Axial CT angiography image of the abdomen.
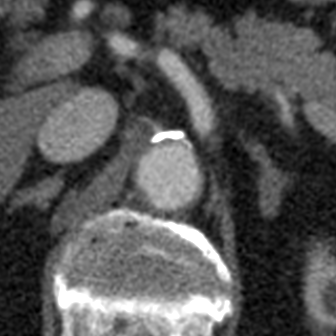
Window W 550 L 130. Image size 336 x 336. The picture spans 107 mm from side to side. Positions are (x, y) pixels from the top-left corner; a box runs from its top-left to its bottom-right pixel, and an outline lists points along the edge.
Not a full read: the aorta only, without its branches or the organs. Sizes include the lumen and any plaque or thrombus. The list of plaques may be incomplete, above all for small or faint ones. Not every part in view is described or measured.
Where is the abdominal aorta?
(139, 129)-(197, 207).
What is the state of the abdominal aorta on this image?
Single lumen, without aneurysm or stenosis.
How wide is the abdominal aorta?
Short axis about 18 mm (oblique cut).
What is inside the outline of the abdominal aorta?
Contrast-filled lumen: near 220 HU. Wall calcification: (174, 135), on the anterior side.